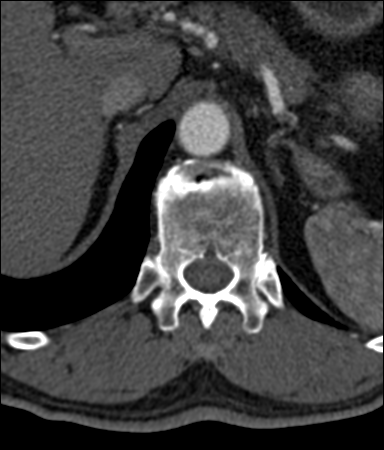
Transverse CT angiography image through the aorta.
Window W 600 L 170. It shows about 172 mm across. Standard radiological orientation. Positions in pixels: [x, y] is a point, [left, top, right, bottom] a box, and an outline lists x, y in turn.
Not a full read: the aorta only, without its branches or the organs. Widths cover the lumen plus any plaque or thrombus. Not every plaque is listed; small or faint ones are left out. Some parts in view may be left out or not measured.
Findings:
Aorta outline [196, 104, 216, 105, 228, 123, 225, 142, 218, 150, 207, 155, 191, 152, 180, 137, 180, 123]: single lumen, without aneurysm or stenosis, about 23 mm across.
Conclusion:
No aneurysm, dissection or stenosis here.